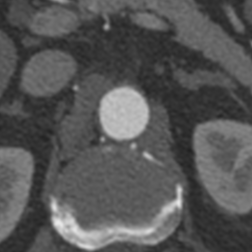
Axial CT angiogram image of the aorta.
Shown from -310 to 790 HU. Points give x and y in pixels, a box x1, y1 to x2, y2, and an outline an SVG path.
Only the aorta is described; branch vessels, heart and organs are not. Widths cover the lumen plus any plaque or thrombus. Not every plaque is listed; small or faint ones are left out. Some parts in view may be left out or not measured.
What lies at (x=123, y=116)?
Contrast-filled lumen of the aorta.
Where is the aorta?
x1=102 y1=90 x2=147 y2=137.
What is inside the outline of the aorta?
Contrast-filled lumen: near 480 HU.
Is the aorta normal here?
No aneurysm, dissection or stenosis.